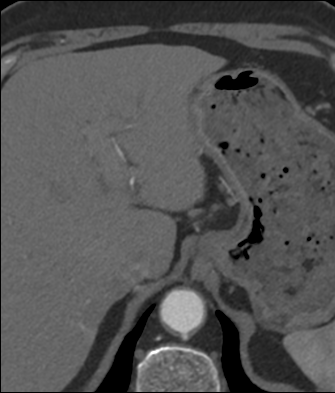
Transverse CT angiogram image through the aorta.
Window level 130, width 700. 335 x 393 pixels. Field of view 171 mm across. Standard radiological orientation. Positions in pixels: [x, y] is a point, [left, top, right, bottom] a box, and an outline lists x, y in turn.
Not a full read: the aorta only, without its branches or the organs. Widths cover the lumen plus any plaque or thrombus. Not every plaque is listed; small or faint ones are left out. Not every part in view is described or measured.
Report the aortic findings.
Aorta: [159, 287, 203, 332]
- finding: not aneurysmal, dissected or narrowed
- size: measuring 23 by 23 mm
- lumen: [182, 310], near 270 HU